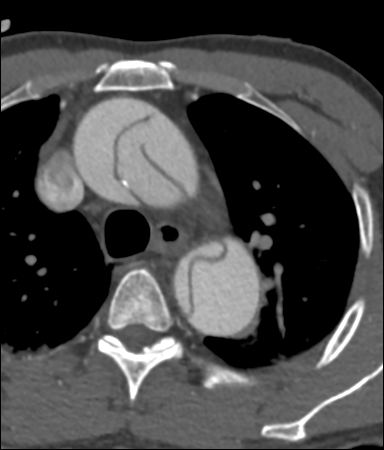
CT angiography of the chest, axial slice.
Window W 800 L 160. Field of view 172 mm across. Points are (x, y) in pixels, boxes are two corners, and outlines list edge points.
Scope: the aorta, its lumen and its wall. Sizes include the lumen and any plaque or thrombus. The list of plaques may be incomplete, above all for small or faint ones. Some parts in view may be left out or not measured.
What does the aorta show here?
Ascending aorta (75, 99)-(195, 203): dissected, with a true and a false lumen, about 44 mm wide, cut at a slant. True lumen: (149, 183), on the left posterior side. False lumen: (99, 134), near 290 HU. Wall calcification: (125, 183), on the posterior side.
Descending thoracic aorta (176, 242)-(257, 333): dissected, with a true and a false lumen, about 37 mm wide, cut at a slant. True lumen: outline (191, 252) (194, 252) (194, 255) (189, 260) (187, 280) (183, 286) (188, 294) (189, 304) (188, 310) (185, 310) (176, 296) (176, 274) (180, 261), on the right side; outline (212, 243) (221, 245) (222, 250) (218, 255) (196, 254) (198, 248), on the anterior side. False lumen: (225, 296), about 310 HU.
Stanford type A dissection, since it involves the ascending aorta.